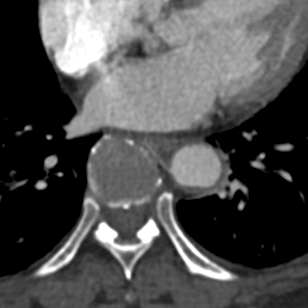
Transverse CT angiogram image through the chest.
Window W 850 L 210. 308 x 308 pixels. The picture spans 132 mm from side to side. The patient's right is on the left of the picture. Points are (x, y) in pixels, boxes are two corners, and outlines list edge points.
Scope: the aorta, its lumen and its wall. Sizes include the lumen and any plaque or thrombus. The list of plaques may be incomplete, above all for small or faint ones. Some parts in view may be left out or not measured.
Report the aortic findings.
Descending thoracic aorta outline (192, 145) (202, 145) (215, 150) (223, 161) (223, 173) (219, 180) (202, 190) (186, 188) (172, 172) (175, 155) (182, 148): single lumen, without aneurysm or stenosis, diameter about 21 mm.